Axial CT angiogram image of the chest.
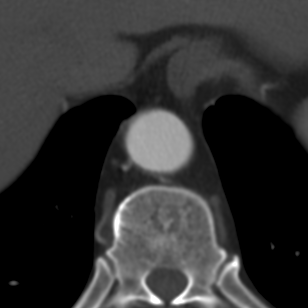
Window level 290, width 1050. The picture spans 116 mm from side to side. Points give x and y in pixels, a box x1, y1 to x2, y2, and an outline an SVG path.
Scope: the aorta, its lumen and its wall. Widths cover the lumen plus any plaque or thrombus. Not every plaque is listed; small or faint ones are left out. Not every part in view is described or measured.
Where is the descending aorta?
x1=126 y1=111 x2=191 y2=171.
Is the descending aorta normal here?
No aneurysm, dissection or stenosis.
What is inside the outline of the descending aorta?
Lumen: about 440 HU.
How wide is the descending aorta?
Diameter about 24 mm.